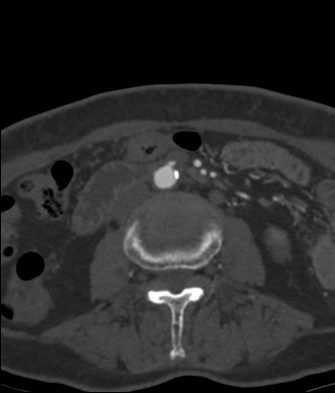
CT angiogram of the abdomen, axial slice.
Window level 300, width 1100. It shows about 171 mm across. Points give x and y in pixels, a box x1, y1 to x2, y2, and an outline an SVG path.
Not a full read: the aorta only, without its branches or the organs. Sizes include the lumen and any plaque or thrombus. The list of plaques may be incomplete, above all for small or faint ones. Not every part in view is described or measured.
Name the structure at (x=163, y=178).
Contrast-filled lumen of the abdominal aorta.
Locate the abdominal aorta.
x1=153 y1=164 x2=178 y2=188.
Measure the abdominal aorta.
Measuring 14 by 12 mm.
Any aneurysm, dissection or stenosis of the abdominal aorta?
Single lumen, without aneurysm or stenosis.
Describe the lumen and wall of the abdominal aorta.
Contrast-filled lumen: about 490 HU. Calcified plaque: (x=176, y=174), along the left wall.